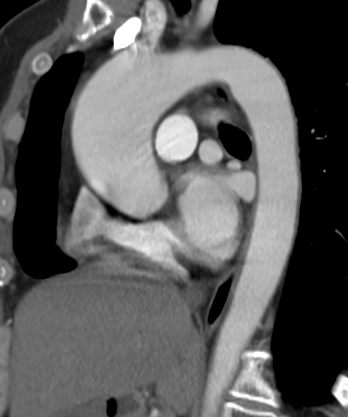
Oblique sagittal (candy-cane) CT angiography reformat of the thoracic aorta.
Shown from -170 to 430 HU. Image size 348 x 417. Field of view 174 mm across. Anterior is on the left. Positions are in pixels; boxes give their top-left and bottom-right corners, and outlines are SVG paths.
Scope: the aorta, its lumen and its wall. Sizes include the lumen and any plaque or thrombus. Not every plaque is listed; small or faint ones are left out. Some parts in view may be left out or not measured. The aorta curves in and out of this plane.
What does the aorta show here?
Aorta from the ascending part to the descending thoracic part outline M215 47H239L261 57L281 81L293 123L297 189L282 269L215 414L207 416V365L214 361L246 262L262 183L249 117L225 81L193 86L153 123L156 174H85L73 146V120L81 93L113 57Z: slightly wide in the ascending part (borderline), with no dissection or stenosis, up to about 39 mm wide on this picture.